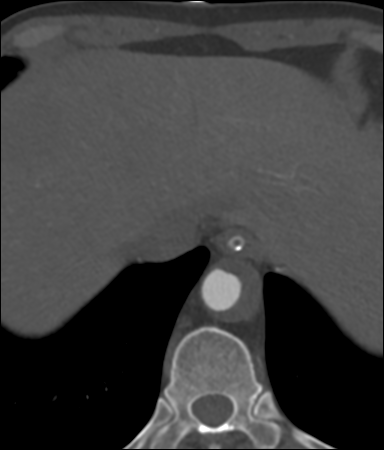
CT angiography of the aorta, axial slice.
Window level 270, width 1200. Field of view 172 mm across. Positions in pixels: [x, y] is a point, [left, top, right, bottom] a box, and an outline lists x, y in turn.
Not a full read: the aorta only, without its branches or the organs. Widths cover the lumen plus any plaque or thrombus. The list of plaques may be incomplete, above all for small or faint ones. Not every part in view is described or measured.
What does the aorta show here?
Aorta outline [224, 258, 244, 260, 260, 279, 258, 304, 239, 320, 224, 320, 214, 315, 207, 308, 201, 294, 207, 270]: dissection, about 28 mm across. True lumen: [221, 290], along the right wall. False lumen: [250, 290], along the left wall, about 40 HU.